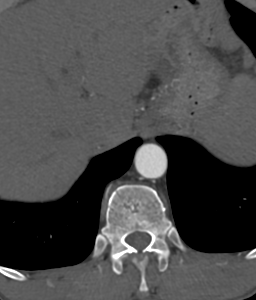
Axial CT angiogram image of the aorta.
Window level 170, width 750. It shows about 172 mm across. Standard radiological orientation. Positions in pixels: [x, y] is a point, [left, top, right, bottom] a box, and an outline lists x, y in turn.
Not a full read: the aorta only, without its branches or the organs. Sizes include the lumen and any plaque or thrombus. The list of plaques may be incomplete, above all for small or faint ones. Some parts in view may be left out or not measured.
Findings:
Aorta [135, 144, 166, 177]: not aneurysmal, dissected or narrowed, about 22 mm across.
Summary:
No aneurysm, dissection or stenosis here.